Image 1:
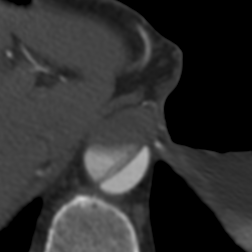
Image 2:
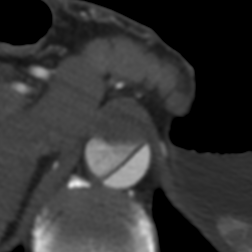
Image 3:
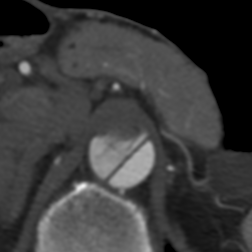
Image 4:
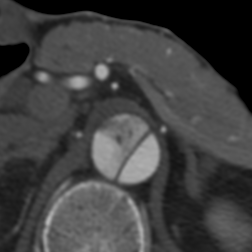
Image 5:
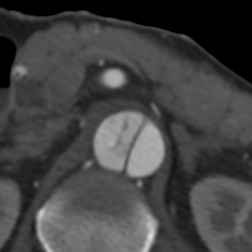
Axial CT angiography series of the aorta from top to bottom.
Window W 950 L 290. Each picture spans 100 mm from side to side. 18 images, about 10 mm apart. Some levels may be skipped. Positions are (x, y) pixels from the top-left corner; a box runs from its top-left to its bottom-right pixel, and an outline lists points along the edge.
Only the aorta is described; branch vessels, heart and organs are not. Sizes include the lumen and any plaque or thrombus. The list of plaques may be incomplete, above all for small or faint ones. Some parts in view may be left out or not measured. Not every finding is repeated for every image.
Image 2. Aorta (87, 128)-(149, 187): dissection, with two lumens, measuring 25 by 23 mm. True lumen: (131, 172), on the left posterior side. False lumen: (102, 157), on the right side, near 340 HU. Non-calcified wall material: (119, 137), along the anterior wall.
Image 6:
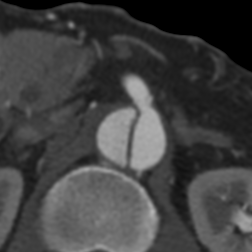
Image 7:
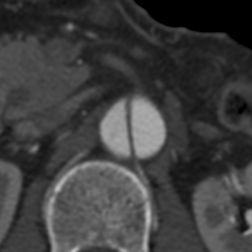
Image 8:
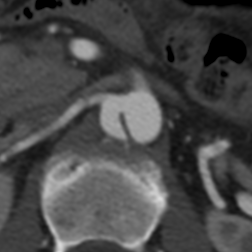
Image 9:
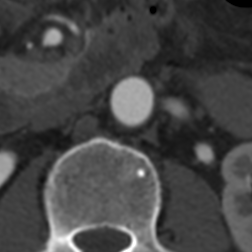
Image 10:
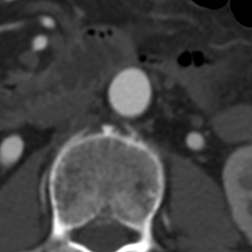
Image 7. Abdominal aorta (101, 99)-(164, 157): dissection, with two lumens, diameter about 25 mm. True lumen: (147, 129), on the left side. False lumen: (114, 131), along the right wall, about 390 HU.
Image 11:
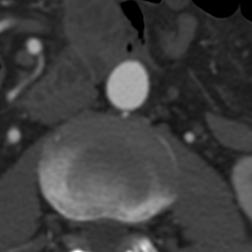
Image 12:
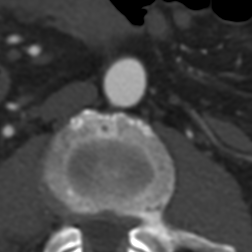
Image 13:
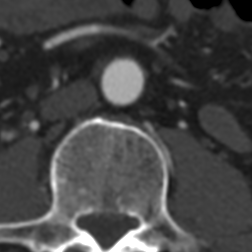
Image 13. Abdominal aorta (102, 60)-(142, 103): no aneurysm, dissection or stenosis, diameter about 17 mm.
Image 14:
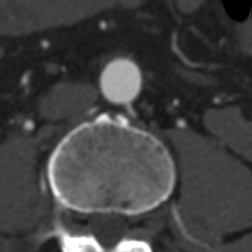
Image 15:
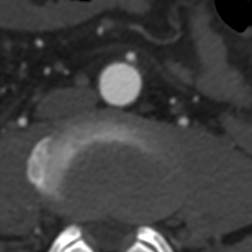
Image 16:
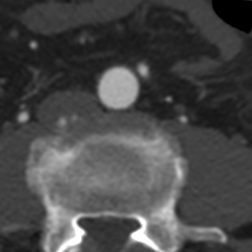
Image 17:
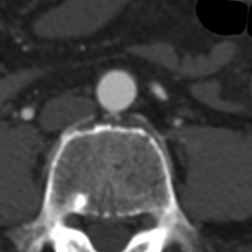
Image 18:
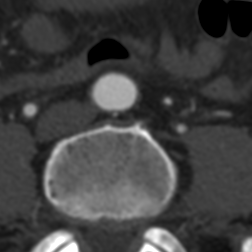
Image 16. Abdominal aorta (99, 67)-(137, 108): no aneurysm, dissection or stenosis, measuring 17 by 16 mm.
Impression:
Dissection of the aorta, seen from images 1 to 8, widest on image 6 (short axis about 27 mm).